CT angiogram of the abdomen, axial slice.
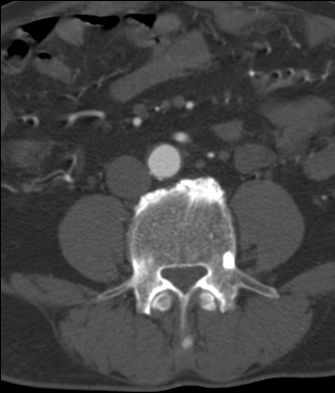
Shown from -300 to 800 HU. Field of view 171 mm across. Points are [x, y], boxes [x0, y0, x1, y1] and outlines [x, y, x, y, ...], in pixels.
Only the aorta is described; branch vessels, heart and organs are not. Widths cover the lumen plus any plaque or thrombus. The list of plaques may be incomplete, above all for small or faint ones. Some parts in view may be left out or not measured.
Aorta:
Abdominal aorta outline [158, 143, 172, 144, 181, 153, 181, 167, 172, 176, 157, 177, 145, 164, 145, 156, 148, 151]: single lumen, without aneurysm or stenosis, 19 x 18 mm. Contrast-filled lumen: outline [164, 144, 170, 145, 177, 151, 180, 162, 175, 173, 170, 176, 157, 177, 151, 172, 148, 160, 152, 152].
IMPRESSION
No aneurysm, dissection or stenosis here.